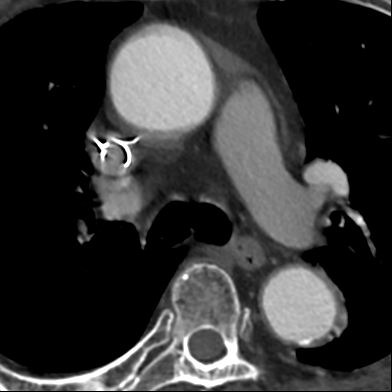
Axial CT angiogram image of the chest.
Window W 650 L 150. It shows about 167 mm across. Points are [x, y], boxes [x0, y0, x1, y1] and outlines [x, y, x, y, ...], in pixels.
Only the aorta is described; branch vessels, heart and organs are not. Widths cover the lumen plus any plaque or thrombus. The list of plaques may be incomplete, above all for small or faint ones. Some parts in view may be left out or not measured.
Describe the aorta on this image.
Ascending aorta: [112, 28, 211, 129]
- finding: wider than usual
- size: about 43 mm across
Descending aorta: [263, 269, 334, 344]
- finding: wider than usual
- size: diameter about 31 mm
- patent lumen: near 290 HU
- wall calcification: [306, 341], along the posterior wall